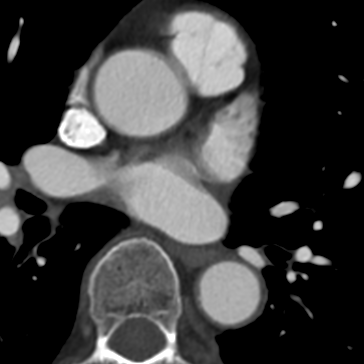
CT angiography of the chest, axial slice.
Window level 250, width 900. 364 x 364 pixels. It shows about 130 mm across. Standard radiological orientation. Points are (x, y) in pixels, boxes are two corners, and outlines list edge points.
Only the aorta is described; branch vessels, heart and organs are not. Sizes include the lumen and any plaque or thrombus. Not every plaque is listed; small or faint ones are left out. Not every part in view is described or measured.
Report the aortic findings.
Proximal ascending aorta: (97, 52)-(184, 135)
- finding: single lumen, without aneurysm or stenosis
- size: 32 x 30 mm
- lumen: about 410 HU
Descending thoracic aorta: (196, 258)-(264, 326)
- finding: no aneurysm, dissection or stenosis
- size: 25 x 25 mm
- lumen: outline (219, 263) (241, 265) (257, 281) (257, 303) (249, 315) (236, 322) (221, 322) (202, 305) (202, 278)
- non-calcified plaque or thrombus: (258, 277), along the left anterior wall